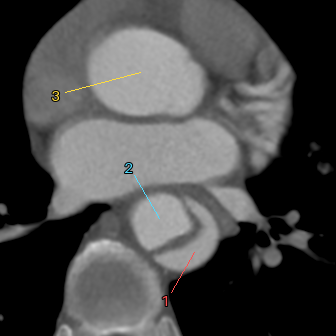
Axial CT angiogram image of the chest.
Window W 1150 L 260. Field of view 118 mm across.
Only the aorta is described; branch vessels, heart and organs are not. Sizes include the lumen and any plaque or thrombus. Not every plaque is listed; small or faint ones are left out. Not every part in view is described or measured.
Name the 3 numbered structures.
1. False lumen of the descending aorta.
2. True lumen of the descending aorta.
3. Lumen of the proximal ascending aorta.
Dissection of the descending aorta. The ascending aorta is spared here and on the rest of the scan: Stanford type B.